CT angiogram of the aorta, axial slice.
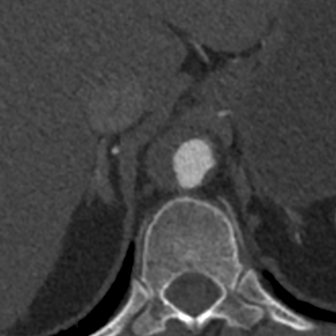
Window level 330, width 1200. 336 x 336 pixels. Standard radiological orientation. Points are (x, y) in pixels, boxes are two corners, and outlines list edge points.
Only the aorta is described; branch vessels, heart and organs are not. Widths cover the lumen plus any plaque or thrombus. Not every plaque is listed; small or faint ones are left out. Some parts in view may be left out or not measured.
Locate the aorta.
(147, 138)-(213, 188).
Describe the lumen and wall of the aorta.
True lumen: outline (190, 140) (202, 140) (211, 151) (213, 163) (205, 171) (201, 182) (188, 188) (182, 186) (177, 179) (173, 157) (177, 149), on the left side. False lumen: (160, 164), on the right side, about 40 HU.
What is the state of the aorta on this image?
Dissection.